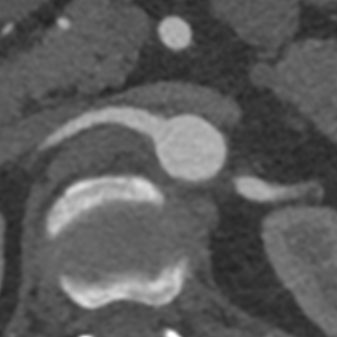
Axial CT angiogram image of the abdomen.
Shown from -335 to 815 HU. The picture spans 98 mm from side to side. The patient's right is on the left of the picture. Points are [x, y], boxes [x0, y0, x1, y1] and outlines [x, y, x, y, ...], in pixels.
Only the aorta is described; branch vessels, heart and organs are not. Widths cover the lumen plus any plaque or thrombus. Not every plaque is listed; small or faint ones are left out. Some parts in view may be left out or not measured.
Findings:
Abdominal aorta [146, 114, 226, 180]: single lumen, without aneurysm or stenosis, about 19 mm wide, cut at a slant.
Conclusion:
No aneurysm, dissection or stenosis here.